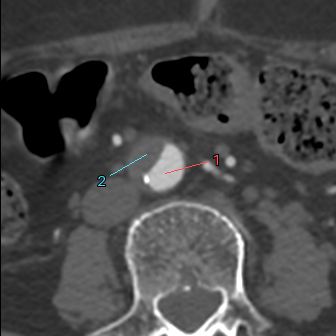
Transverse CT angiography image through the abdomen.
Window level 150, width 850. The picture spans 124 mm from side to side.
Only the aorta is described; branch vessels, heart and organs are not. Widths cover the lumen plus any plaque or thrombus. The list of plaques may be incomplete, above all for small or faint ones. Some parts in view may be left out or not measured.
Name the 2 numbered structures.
1. True lumen of the abdominal aorta.
2. False lumen of the abdominal aorta.
Dissection of the abdominal aorta.